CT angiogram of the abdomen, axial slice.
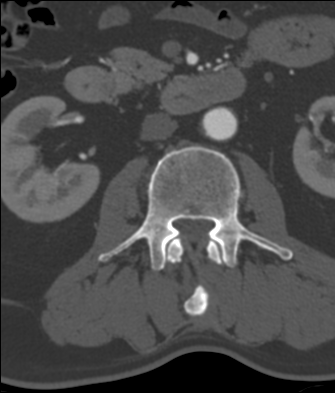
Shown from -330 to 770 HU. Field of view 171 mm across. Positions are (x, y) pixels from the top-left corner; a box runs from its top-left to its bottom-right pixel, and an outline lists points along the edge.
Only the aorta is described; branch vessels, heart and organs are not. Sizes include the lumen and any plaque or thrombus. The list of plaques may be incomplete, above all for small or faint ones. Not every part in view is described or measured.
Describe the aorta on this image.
Abdominal aorta: (200, 109)-(235, 139)
- finding: no aneurysm, dissection or stenosis
- size: 19 x 16 mm
- patent lumen: near 430 HU